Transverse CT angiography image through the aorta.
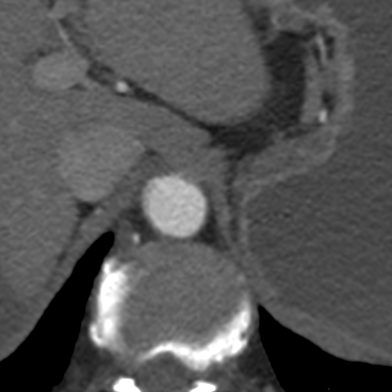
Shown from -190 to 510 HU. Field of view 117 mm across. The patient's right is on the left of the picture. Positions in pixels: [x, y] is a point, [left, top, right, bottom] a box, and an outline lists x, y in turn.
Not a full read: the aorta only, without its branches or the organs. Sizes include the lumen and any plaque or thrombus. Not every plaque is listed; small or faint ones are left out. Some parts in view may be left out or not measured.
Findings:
Aorta [143, 176, 205, 236]: single lumen, without aneurysm or stenosis, 20 x 17 mm. Patent lumen: about 300 HU.
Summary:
No aneurysm, dissection or stenosis here.